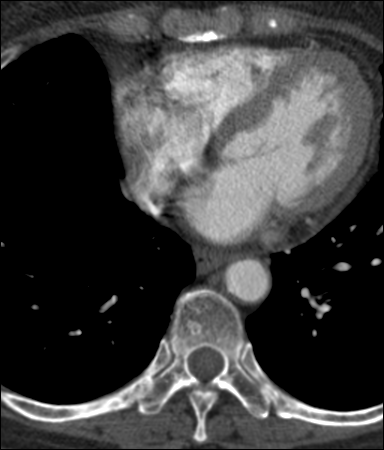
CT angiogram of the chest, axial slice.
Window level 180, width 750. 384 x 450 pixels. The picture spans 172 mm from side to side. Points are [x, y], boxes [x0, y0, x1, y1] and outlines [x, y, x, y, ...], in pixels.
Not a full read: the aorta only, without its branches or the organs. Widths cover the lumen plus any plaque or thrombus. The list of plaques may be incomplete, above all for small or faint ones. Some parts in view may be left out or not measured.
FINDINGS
Descending aorta [228, 261, 266, 302]: single lumen, without aneurysm or stenosis, measuring 20 by 17 mm. Patent lumen: about 300 HU.
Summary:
No aneurysm, dissection or stenosis here.